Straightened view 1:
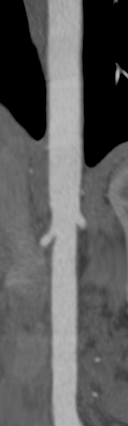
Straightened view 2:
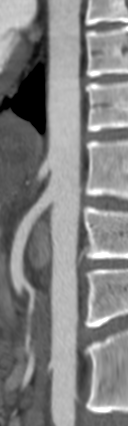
CT angiogram: the aorta straightened along its center line, two perpendicular views.
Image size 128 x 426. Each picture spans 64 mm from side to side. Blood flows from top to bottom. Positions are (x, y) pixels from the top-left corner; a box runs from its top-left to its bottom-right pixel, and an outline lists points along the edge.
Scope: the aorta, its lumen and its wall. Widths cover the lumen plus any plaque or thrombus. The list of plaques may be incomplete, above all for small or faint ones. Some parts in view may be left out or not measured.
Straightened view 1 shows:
Aorta from the descending thoracic part to the abdominal part outline (49, 0) (79, 0) (80, 5) (78, 68) (81, 163) (78, 200) (79, 212) (85, 222) (76, 228) (75, 238) (76, 388) (74, 403) (81, 425) (55, 425) (52, 412) (51, 280) (54, 240) (45, 236) (52, 225) (48, 188): normal, up to about 16 mm wide on this picture.
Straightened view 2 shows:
Aorta from the descending thoracic part to the abdominal part outline (49, 0) (80, 0) (77, 15) (80, 206) (75, 246) (78, 320) (74, 425) (55, 425) (51, 410) (52, 209) (41, 197) (50, 181) (49, 172) (41, 168) (48, 155) (50, 135) (47, 110): unremarkable, up to about 17 mm wide on this picture.
IMPRESSION
Normal aorta here.